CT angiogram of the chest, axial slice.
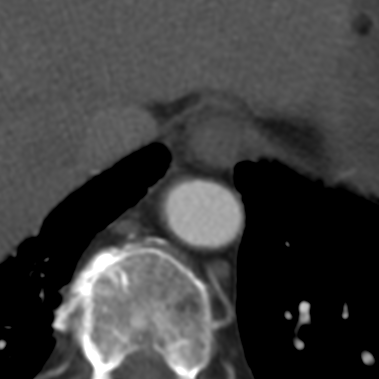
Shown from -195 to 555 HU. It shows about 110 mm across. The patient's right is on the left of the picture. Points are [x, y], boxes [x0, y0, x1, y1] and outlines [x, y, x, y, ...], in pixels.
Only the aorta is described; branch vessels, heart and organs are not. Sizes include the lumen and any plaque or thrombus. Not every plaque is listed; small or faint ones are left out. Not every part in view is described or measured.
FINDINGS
Descending thoracic aorta [169, 183, 237, 245]: single lumen, without aneurysm or stenosis, measuring 21 by 18 mm. Patent lumen: about 290 HU.
Impression:
No aneurysm, dissection or stenosis here.